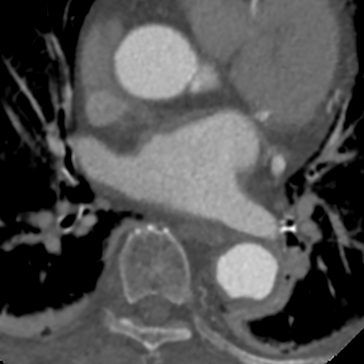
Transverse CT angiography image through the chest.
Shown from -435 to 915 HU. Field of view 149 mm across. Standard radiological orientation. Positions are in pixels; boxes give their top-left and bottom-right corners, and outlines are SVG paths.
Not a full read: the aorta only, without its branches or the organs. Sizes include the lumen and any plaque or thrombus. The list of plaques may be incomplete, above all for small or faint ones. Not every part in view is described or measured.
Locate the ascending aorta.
x1=110 y1=25 x2=216 y2=99.
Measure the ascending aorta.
About 30 mm wide, cut at a slant.
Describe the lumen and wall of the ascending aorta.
Contrast-filled lumen: about 520 HU.
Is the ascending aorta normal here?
No aneurysm, dissection or stenosis.
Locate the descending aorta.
x1=215 y1=242 x2=278 y2=310.
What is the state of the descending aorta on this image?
Single lumen, without aneurysm or stenosis.
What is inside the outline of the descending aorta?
Contrast-filled lumen: (x=249, y=265), about 610 HU. Non-calcified plaque or thrombus: outline M272 293L274 297L258 310H242L230 301L238 298L263 301Z, on the posterior side.
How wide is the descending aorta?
Measuring 29 by 26 mm.